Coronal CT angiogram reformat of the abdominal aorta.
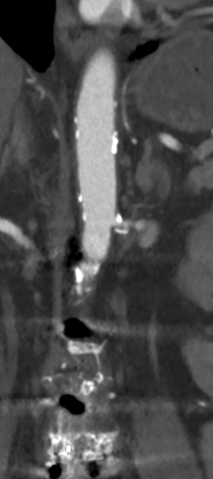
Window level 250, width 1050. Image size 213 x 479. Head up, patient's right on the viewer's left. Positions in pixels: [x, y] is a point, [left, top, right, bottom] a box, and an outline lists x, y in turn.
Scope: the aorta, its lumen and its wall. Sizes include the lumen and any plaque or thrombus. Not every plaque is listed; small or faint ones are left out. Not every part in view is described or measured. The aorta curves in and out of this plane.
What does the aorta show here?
Aorta from the diaphragm to the abdominal part outline [100, 55, 110, 62, 117, 100, 113, 206, 123, 223, 109, 230, 91, 296, 77, 298, 73, 267, 88, 256, 72, 116, 88, 69]: single lumen, without aneurysm or stenosis. Non-calcified plaque or thrombus: [89, 283]. Wall calcification: [79, 276]; [80, 198]; [85, 217]; [115, 141]; [119, 219].